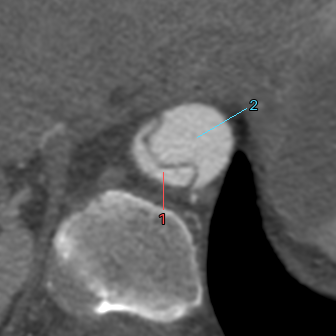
Axial CT angiography image of the aorta.
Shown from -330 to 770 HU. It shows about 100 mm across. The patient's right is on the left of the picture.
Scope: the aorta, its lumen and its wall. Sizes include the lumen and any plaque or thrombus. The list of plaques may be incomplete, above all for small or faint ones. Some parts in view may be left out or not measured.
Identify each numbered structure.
1. True lumen of the aorta.
2. False lumen of the aorta.
Dissection of the aorta.